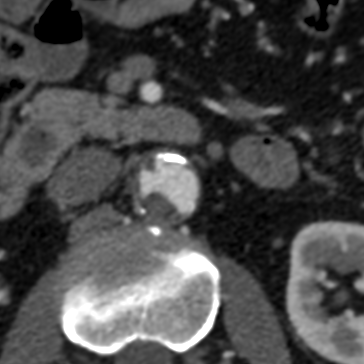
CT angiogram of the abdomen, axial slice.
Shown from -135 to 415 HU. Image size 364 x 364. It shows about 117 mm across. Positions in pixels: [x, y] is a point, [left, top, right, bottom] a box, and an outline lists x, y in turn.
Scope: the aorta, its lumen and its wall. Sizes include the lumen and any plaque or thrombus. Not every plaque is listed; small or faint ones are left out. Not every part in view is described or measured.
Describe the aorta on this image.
Abdominal aorta: [131, 150, 197, 220]
- finding: wall thickening from plaque or thrombus, without a tight stenosis
- size: about 23 mm across
- lumen: [177, 185], 45% of the cross-section, about 250 HU
- non-calcified wall material: outline [142, 154, 149, 155, 153, 169, 141, 169, 138, 190, 132, 191, 131, 170], on the right anterior side; outline [150, 192, 165, 196, 180, 216, 174, 220, 152, 220, 145, 216, 136, 200, 138, 195, 147, 196], on the posterior side
- wall calcification: [176, 158], along the anterior wall